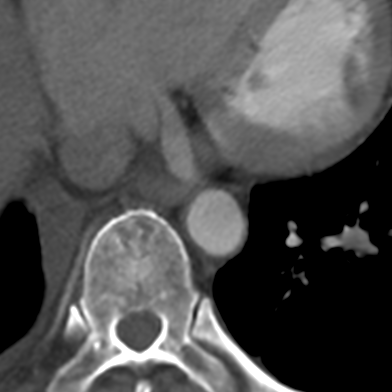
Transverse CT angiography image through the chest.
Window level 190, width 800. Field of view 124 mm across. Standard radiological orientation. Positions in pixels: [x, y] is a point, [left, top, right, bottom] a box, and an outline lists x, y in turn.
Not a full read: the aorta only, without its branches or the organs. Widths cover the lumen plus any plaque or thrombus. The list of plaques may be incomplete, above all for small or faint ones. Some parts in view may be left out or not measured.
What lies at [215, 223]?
Patent lumen of the descending thoracic aorta.
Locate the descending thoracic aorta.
[184, 190, 242, 253].
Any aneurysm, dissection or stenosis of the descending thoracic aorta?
No aneurysm, dissection or stenosis.
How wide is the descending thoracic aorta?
Measuring 22 by 18 mm.
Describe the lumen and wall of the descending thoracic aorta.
Patent lumen: near 260 HU.